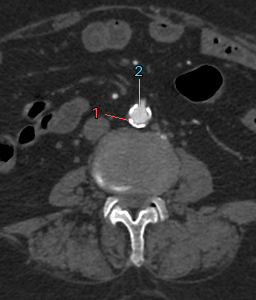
Transverse CT angiography image through the abdomen.
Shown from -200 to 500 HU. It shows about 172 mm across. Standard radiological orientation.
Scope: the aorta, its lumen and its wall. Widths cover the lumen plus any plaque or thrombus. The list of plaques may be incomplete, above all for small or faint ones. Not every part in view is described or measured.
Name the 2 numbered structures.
1. Wall calcification in the abdominal aorta.
2. Lumen of the abdominal aorta.
No aneurysm, dissection or stenosis here. Atherosclerosis, with calcified plaque.